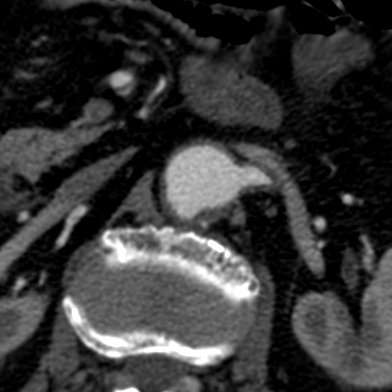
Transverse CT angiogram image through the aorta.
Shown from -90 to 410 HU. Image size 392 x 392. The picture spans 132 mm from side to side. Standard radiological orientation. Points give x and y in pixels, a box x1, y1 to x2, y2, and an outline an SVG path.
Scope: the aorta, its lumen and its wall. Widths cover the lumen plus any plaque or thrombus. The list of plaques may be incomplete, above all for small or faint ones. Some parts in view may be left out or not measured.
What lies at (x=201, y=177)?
Lumen of the aorta.
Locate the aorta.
x1=167 y1=146 x2=239 y2=216.
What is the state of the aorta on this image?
Not aneurysmal, dissected or narrowed.
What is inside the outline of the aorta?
Lumen: about 250 HU.
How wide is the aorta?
About 24 mm across.